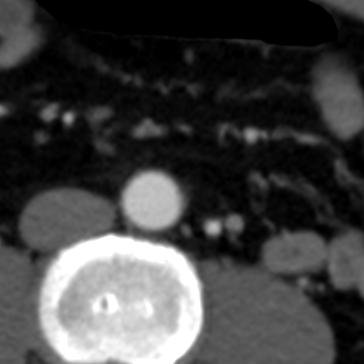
Axial CT angiography image of the abdomen.
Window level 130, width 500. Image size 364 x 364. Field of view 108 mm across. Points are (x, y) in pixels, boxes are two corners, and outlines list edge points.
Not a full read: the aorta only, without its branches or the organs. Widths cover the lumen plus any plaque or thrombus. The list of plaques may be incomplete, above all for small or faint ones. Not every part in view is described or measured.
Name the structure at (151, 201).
Contrast-filled lumen of the abdominal aorta.
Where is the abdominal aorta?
(125, 174)-(176, 225).
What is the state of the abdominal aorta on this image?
Normal.
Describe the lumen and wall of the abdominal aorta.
Contrast-filled lumen: about 250 HU.
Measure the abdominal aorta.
About 16 mm across.